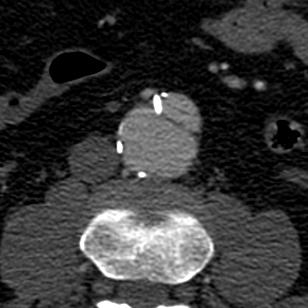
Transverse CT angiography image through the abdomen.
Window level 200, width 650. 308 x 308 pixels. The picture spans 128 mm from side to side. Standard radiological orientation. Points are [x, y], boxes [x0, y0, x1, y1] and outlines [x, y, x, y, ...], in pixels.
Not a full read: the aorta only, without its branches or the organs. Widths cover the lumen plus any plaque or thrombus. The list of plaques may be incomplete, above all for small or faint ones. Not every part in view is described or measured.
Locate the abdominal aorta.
Outline [163, 93, 180, 94, 198, 107, 203, 117, 203, 136, 198, 154, 185, 172, 166, 181, 145, 181, 129, 172, 119, 160, 115, 148, 116, 129, 130, 110, 148, 102, 155, 94].
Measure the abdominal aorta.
40 x 34 mm.
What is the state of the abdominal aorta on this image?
Dissected, with a true and a false lumen.
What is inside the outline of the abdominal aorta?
True lumen: [189, 121], on the left anterior side. False lumen: outline [141, 107, 149, 107, 155, 117, 164, 117, 191, 136, 195, 156, 183, 161, 188, 164, 180, 174, 172, 176, 173, 172, 168, 171, 168, 176, 157, 176, 156, 171, 136, 171, 123, 159, 123, 120], about 190 HU. Non-calcified wall material: outline [201, 118, 203, 136, 198, 144, 189, 135, 189, 131, 199, 130], on the left side, near 10 HU. Wall calcification: [119, 146], along the right wall; [121, 127], on the right side; [142, 174], on the right posterior side; [157, 106], along the anterior wall.